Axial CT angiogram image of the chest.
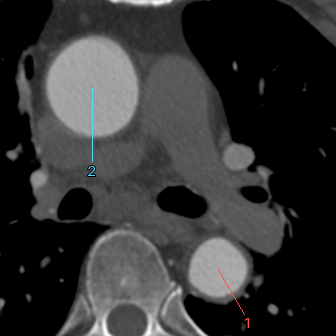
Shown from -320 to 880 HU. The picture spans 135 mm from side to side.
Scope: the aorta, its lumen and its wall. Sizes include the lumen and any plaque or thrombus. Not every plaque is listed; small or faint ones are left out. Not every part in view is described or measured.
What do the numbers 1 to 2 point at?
1. Lumen of the descending thoracic aorta.
2. Lumen of the ascending aorta.
Borderline calibre of the ascending aorta.